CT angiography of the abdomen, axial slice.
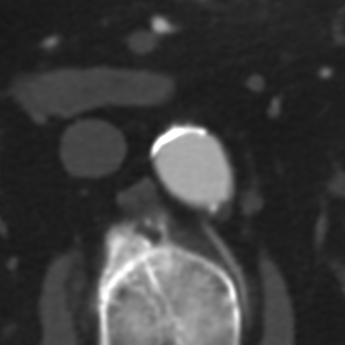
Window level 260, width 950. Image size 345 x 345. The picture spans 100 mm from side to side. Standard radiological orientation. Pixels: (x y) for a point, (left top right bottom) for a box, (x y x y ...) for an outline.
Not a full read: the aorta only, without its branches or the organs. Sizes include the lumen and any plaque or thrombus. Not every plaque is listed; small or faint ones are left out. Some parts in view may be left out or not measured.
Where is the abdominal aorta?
(152 123 230 211).
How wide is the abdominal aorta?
About 20 mm wide, cut at a slant.
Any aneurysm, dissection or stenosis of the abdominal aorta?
No aneurysm, dissection or stenosis.
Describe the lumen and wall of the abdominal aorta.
Lumen: about 410 HU. Wall calcification: (170 135), on the right anterior side.